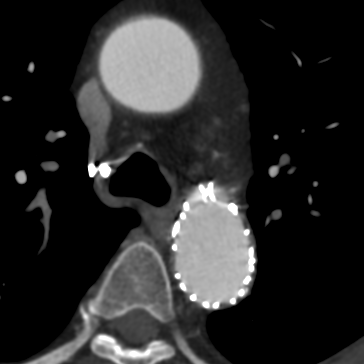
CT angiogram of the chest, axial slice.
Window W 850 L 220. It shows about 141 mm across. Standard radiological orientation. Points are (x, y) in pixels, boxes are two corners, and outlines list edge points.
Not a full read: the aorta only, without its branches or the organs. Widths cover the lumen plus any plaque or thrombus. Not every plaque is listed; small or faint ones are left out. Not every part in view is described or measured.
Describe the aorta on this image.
Ascending aorta (100, 18)-(200, 111): slightly wide (borderline), with no dissection or stenosis, measuring 39 by 36 mm. Lumen: about 400 HU.
Descending thoracic aorta (182, 207)-(245, 298): not aneurysmal, dissected or narrowed, about 25 mm wide, cut at a slant. Very bright spots ring the wall: stent struts or dense calcium.